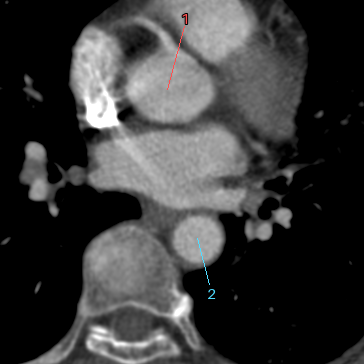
Axial CT angiography image of the chest.
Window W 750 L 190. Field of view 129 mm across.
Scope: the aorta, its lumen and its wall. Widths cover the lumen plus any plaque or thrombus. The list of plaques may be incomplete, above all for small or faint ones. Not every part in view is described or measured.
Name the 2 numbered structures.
1. Lumen of the ascending aorta.
2. Lumen of the descending thoracic aorta.
No aneurysm, dissection or stenosis here.